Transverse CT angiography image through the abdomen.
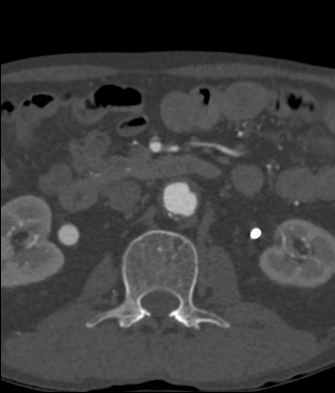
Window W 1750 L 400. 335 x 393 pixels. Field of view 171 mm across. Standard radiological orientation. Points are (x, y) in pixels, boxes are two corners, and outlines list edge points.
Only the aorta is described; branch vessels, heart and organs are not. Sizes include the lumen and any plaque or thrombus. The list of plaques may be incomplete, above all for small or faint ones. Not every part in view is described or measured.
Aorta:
Abdominal aorta (161, 178)-(199, 219): not aneurysmal, dissected or narrowed, about 21 mm across. Patent lumen: outline (173, 182) (185, 182) (195, 194) (197, 204) (192, 214) (187, 216) (174, 214) (164, 206) (162, 194) (165, 186), near 780 HU.
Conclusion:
No aneurysm, dissection or stenosis here.